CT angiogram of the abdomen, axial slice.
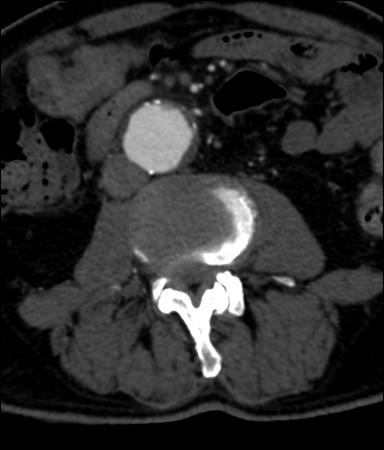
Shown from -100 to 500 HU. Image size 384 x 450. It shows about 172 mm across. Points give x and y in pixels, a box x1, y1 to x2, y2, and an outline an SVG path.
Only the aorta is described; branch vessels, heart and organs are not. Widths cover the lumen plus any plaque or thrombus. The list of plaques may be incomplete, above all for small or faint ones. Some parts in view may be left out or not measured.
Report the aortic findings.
Abdominal aorta x1=125 y1=101 x2=197 y2=174: aneurysm, 33 x 32 mm. Non-calcified plaque or thrombus: outline M193 134L197 135L194 152L185 165L177 168Z, on the left posterior side. Wall calcification: (x=151, y=171), along the posterior wall.